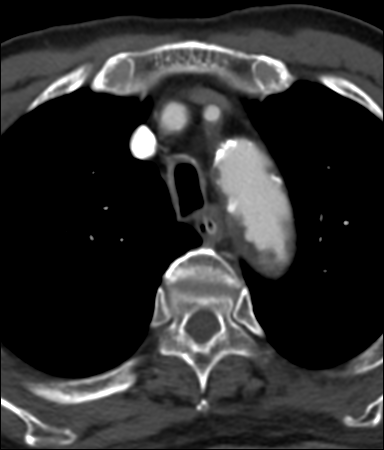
Axial CT angiography image of the upper chest.
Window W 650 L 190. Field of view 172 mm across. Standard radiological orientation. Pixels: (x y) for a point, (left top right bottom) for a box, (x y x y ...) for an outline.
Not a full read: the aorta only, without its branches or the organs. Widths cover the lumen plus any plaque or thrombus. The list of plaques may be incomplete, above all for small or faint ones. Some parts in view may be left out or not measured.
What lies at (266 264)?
Non-calcified plaque or thrombus in the aortic arch.
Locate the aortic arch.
Outline (228 140 255 144 266 152 284 183 285 195 293 213 294 257 290 266 278 279 265 279 252 267 228 230 224 200 212 176 215 150).
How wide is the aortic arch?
Cut lengthwise, about 29 mm wide.
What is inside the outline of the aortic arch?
Patent lumen: (261 205), about 320 HU. Non-calcified plaque or thrombus: outline (229 215 239 219 245 227 243 237 247 242 252 243 259 251 271 251 276 261 284 261 287 258 285 240 288 228 285 222 293 219 294 257 290 266 278 279 265 279 259 270 249 264 228 230). Calcified plaque: (219 153); (231 207).
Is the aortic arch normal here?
No dissection or stenosis seen; the true width is hard to judge on this cut.